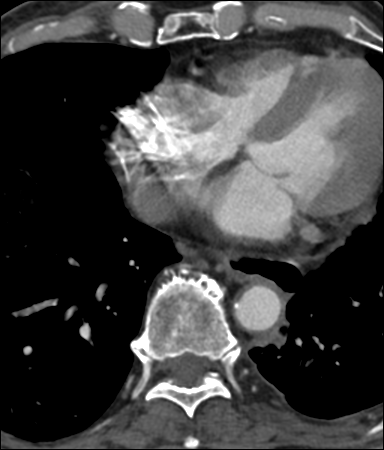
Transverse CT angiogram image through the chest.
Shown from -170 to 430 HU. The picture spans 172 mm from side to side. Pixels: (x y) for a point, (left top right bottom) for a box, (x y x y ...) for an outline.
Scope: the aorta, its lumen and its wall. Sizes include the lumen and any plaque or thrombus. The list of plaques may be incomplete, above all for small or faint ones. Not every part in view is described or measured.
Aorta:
Descending thoracic aorta (234 282 285 333): no aneurysm, dissection or stenosis, diameter about 24 mm. Lumen: (259 308), about 250 HU. Non-calcified wall material: outline (247 284 252 284 252 287 243 295 242 300 236 300 237 293), on the right anterior side; outline (261 282 275 285 285 300 284 320 275 330 268 333 263 333 263 330 278 318 281 305 276 294 263 287), along the left wall. Wall calcification: (236 305), along the right wall.
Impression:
No aneurysm, dissection or stenosis here. Atherosclerosis, with calcified and non-calcified wall material.